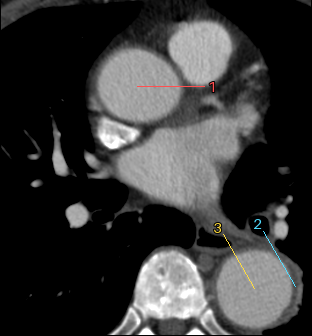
Transverse CT angiography image through the chest.
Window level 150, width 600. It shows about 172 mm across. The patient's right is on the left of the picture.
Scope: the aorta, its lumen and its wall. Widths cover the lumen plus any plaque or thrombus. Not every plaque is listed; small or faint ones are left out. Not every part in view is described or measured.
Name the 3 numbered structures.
1. Contrast-filled lumen of the ascending aorta.
2. Non-calcified plaque or thrombus in the descending thoracic aorta.
3. Contrast-filled lumen of the descending thoracic aorta.
Borderline calibre of the ascending aorta. Aneurysm of the descending thoracic aorta. Non-calcified plaque or thrombus.